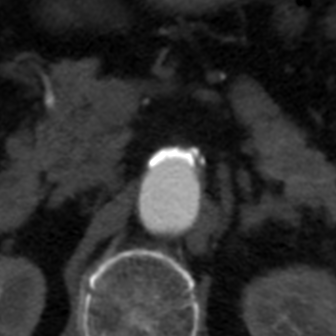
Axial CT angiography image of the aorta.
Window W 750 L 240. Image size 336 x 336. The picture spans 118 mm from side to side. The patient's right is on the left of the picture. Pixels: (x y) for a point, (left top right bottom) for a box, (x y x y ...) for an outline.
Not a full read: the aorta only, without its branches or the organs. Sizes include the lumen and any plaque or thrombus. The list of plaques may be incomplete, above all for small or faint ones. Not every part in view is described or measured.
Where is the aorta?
(141 146 204 231).
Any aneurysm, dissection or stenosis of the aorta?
Single lumen, without aneurysm or stenosis.
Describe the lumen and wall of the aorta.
Patent lumen: near 360 HU. Calcified plaque: (153 161), along the right anterior wall.
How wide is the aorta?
Short axis about 22 mm (oblique cut).